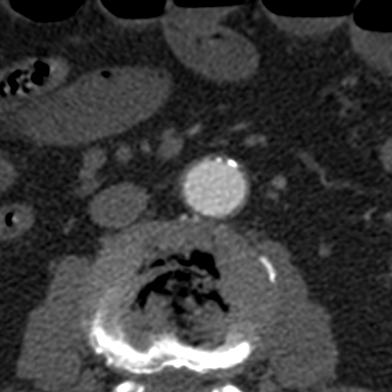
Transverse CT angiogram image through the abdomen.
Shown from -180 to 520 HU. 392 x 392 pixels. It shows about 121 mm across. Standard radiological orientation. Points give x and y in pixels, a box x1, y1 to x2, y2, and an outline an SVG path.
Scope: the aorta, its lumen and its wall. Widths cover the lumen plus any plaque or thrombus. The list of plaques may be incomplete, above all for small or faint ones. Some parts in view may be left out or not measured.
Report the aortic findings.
Abdominal aorta: x1=181 y1=152 x2=251 y2=222
- finding: single lumen, without aneurysm or stenosis
- size: measuring 22 by 22 mm
- lumen: outline M206 158L216 163L221 161L243 174L245 194L227 214H203L187 202L183 192L187 174Z, about 300 HU
- wall calcification: (x=218, y=160), on the anterior side; (x=232, y=163), on the left anterior side